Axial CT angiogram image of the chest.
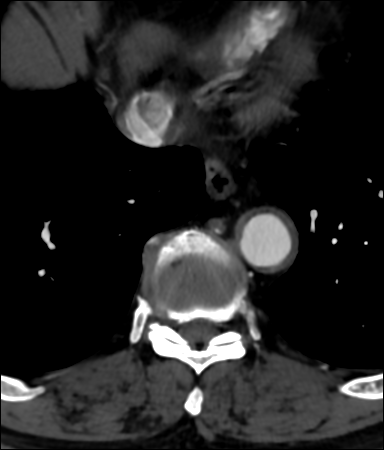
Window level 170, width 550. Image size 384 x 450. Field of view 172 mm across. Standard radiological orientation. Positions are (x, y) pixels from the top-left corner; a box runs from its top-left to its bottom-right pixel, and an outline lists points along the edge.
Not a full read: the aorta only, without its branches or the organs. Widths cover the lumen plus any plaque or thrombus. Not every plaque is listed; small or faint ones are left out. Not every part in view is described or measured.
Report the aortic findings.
Descending aorta: outline (260, 207) (269, 207) (280, 212) (291, 222) (296, 233) (293, 257) (284, 267) (273, 272) (264, 272) (253, 267) (246, 260) (237, 239) (237, 230) (242, 219)
- finding: not aneurysmal, dissected or narrowed
- size: diameter about 28 mm
- contrast-filled lumen: (265, 241)
- non-calcified wall material: (288, 225), along the left anterior wall, about 40 HU